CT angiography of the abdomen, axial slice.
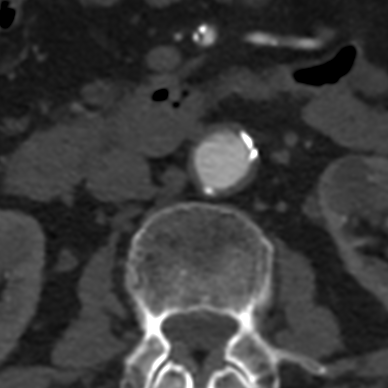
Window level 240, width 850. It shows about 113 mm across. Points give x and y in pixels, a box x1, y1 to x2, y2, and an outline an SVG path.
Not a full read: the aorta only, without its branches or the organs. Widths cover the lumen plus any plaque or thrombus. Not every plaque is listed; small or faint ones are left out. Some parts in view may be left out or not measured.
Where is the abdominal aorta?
x1=189 y1=126 x2=259 y2=194.
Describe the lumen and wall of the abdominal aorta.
Lumen: (x=220, y=160), about 330 HU. Non-calcified plaque or thrombus: outline M255 162L259 168L254 180L228 194V188L237 184Z, on the left posterior side, near 30 HU. Calcified plaque: (x=208, y=190), on the right posterior side; (x=248, y=141), along the left anterior wall.
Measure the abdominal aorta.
Measuring 22 by 20 mm.
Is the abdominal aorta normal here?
Not aneurysmal, dissected or narrowed.